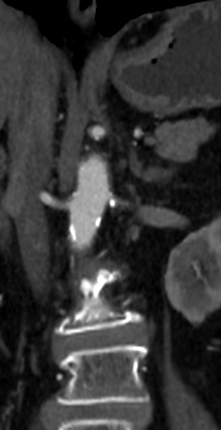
CT angiogram of the abdomen, coronal view.
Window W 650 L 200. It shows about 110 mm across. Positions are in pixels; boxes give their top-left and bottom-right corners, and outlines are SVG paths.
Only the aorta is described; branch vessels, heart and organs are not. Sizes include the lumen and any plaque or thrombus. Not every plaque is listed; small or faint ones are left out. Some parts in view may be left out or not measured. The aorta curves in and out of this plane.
Findings:
Abdominal aorta x1=68 y1=157 x2=112 y2=246: single lumen, without aneurysm or stenosis, up to about 16 mm wide on this picture. Wall calcification: (x=72, y=230); (x=97, y=222); (x=112, y=201).
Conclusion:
No aneurysm, dissection or stenosis here. Atherosclerosis, with aortic wall calcification.